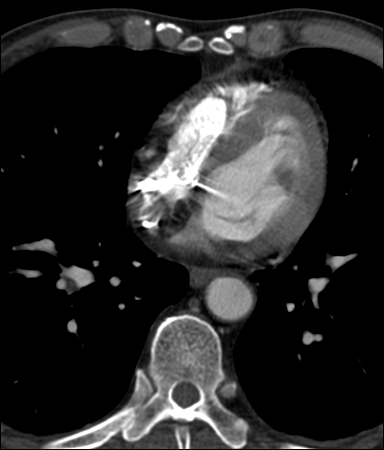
Transverse CT angiography image through the chest.
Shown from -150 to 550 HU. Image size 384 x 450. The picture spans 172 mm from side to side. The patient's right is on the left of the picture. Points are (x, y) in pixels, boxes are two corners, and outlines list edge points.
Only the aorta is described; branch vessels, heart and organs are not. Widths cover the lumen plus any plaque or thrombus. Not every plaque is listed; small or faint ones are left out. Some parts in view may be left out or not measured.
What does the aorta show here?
Descending thoracic aorta (209, 278)-(249, 317): not aneurysmal, dissected or narrowed, diameter about 19 mm. Lumen: about 250 HU.